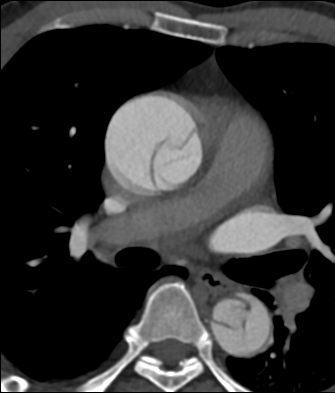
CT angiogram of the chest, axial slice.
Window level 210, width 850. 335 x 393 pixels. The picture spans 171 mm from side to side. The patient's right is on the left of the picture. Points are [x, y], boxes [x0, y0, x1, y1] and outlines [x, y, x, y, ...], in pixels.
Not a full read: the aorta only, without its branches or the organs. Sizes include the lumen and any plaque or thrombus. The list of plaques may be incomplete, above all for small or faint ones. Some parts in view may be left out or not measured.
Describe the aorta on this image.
Ascending aorta: outline [148, 94, 173, 94, 190, 103, 198, 111, 195, 125, 201, 138, 202, 156, 195, 172, 177, 188, 150, 195, 136, 195, 125, 192, 111, 174, 106, 163, 105, 140, 114, 114, 128, 101]
- finding: dissection, with two lumens
- size: diameter about 52 mm
- true lumen: outline [195, 131, 201, 138, 202, 156, 198, 168, 177, 188, 155, 189, 151, 183, 153, 151, 170, 139], on the left posterior side, near 370 HU
- false lumen: [140, 128], along the right anterior wall, about 370 HU
Descending aorta: outline [238, 293, 251, 295, 258, 300, 266, 309, 270, 320, 271, 341, 261, 350, 247, 355, 236, 355, 226, 351, 215, 338, 211, 328, 212, 313, 216, 305, 221, 300, 230, 299]
- finding: dissection, with two lumens
- size: 33 x 30 mm
- true lumen: outline [224, 299, 240, 300, 245, 305, 244, 309, 250, 311, 240, 326, 219, 323, 219, 317, 216, 319, 212, 317, 214, 308], on the right anterior side, near 280 HU
- false lumen: [245, 340], on the left posterior side, near 310 HU
Stanford type A dissection, since it involves the ascending aorta.